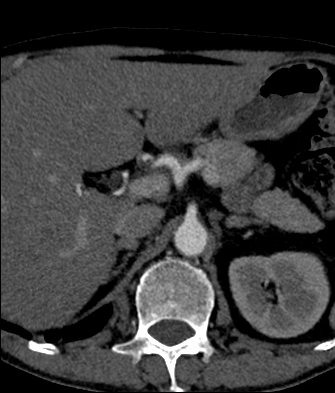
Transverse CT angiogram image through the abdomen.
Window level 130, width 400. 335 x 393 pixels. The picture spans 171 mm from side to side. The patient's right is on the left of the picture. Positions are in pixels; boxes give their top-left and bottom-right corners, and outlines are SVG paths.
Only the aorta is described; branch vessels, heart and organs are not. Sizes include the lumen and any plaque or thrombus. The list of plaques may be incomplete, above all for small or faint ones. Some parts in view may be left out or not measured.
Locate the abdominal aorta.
x1=174 y1=219 x2=206 y2=254.
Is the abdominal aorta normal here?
Not aneurysmal, dissected or narrowed.
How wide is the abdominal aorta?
19 x 17 mm.
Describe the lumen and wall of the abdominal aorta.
Contrast-filled lumen: near 210 HU.